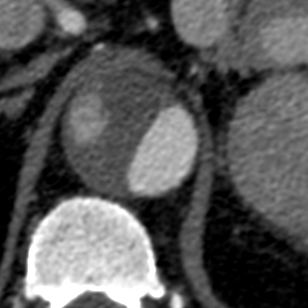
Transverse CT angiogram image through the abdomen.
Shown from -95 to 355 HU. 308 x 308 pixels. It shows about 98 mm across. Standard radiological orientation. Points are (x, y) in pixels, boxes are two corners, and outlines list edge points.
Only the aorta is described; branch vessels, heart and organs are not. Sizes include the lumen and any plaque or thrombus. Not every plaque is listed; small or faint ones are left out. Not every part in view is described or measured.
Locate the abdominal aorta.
(63, 67)-(197, 197).
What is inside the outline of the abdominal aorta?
True lumen: outline (176, 106) (186, 112) (197, 137) (190, 167) (165, 190) (135, 193) (128, 184) (128, 171) (136, 148) (160, 112), on the left posterior side. False lumen: outline (80, 107) (91, 107) (96, 113) (95, 117) (87, 117) (83, 112) (79, 116) (82, 122) (102, 123) (86, 140) (77, 139) (72, 123) (72, 113), on the right side, near 150 HU. Non-calcified wall material: outline (116, 67) (152, 71) (182, 99) (181, 104) (159, 111) (135, 148) (127, 171) (131, 197) (110, 195) (90, 186) (73, 169) (63, 142) (63, 120) (73, 95) (90, 78), along the right anterior wall.
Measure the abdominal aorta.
Measuring 43 by 41 mm.
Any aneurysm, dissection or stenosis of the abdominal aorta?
Dissection, with two lumens.